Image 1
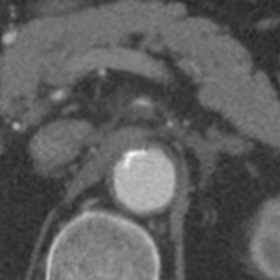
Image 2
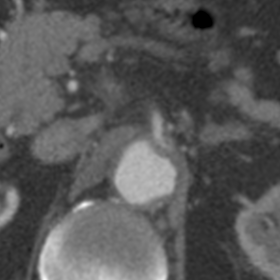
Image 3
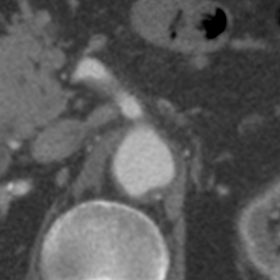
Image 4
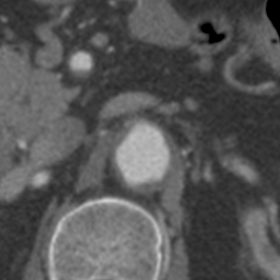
CT angiography of the aorta, axial stack going downward.
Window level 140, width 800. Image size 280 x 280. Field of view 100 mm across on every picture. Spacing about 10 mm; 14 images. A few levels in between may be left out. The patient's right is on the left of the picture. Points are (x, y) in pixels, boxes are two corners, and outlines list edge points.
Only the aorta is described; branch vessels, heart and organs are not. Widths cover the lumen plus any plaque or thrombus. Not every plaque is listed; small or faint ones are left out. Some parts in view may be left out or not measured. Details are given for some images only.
Image 4. Aorta outline (137, 123) (161, 127) (171, 135) (178, 149) (175, 174) (167, 184) (151, 192) (127, 188) (114, 175) (110, 165) (110, 150) (117, 135): single lumen, without aneurysm or stenosis, about 25 mm across. Contrast-filled lumen: (142, 155). Non-calcified plaque or thrombus: (113, 154), on the right side; (169, 173), along the left posterior wall.
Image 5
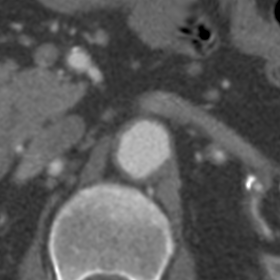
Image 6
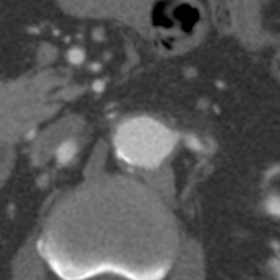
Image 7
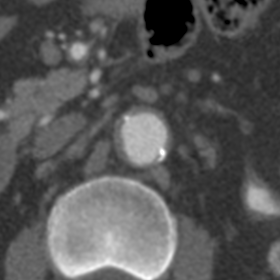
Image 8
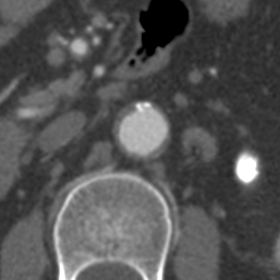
Image 8. Abdominal aorta outline (133, 101) (155, 104) (169, 125) (169, 141) (150, 160) (135, 160) (127, 156) (119, 148) (114, 135) (117, 113): not aneurysmal, dissected or narrowed, measuring 22 by 20 mm. Contrast-filled lumen: (142, 131). Non-calcified plaque or thrombus: (126, 111), on the right anterior side; (155, 152), on the left posterior side. Calcified plaque: (139, 106), on the anterior side.
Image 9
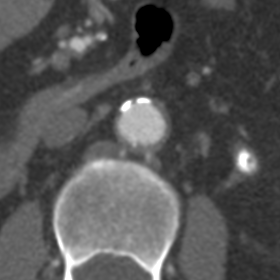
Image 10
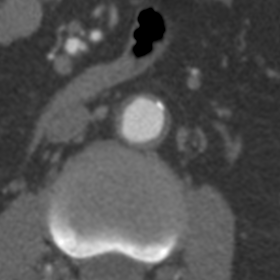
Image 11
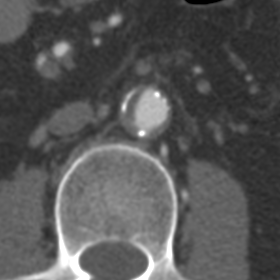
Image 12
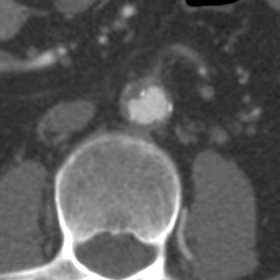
Image 11. Abdominal aorta outline (133, 87) (157, 87) (171, 103) (169, 122) (154, 137) (135, 137) (119, 121) (119, 103): stenosis, diameter about 19 mm. Contrast-filled lumen: (150, 112), taking 40% of the vessel's area. Non-calcified plaque or thrombus: (128, 124), on the right side; (156, 131), on the left posterior side. Calcified plaque: (141, 133), along the posterior wall; (157, 94), on the left anterior side.
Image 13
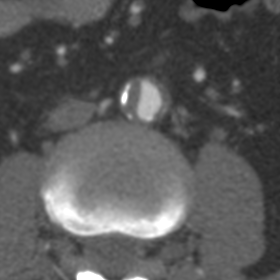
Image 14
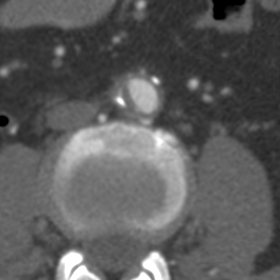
Image 13. Abdominal aorta outline (137, 76) (156, 78) (169, 93) (165, 113) (152, 122) (136, 122) (119, 105) (123, 86): luminal narrowing, diameter about 18 mm. Contrast-filled lumen: (150, 101), 30% of the cross-section. Non-calcified plaque or thrombus: (132, 111), along the right wall; (165, 97), along the left wall. Calcified plaque: (124, 97), on the right side.
Conclusion:
Stenosis of the abdominal aorta, seen from images 11 to 14. Wall thickening (plaque or thrombus) of the abdominal aorta, seen on image 12. Calcified and non-calcified wall material.